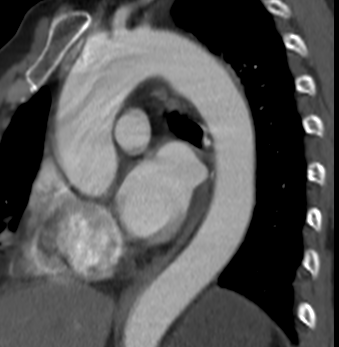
Oblique sagittal (candy-cane) CT angiogram reformat of the thoracic aorta.
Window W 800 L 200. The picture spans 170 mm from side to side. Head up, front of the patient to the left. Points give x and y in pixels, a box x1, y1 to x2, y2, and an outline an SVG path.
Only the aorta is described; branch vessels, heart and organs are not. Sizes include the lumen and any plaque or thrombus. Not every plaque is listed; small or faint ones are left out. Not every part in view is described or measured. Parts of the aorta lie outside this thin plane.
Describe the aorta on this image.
Aorta from the ascending part to the descending thoracic part x1=56 y1=23 x2=253 y2=346: no aneurysm, dissection or stenosis, up to about 32 mm wide on this picture.